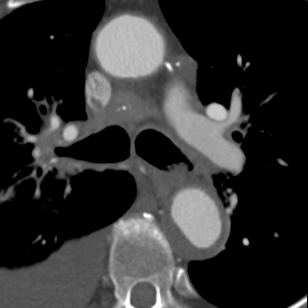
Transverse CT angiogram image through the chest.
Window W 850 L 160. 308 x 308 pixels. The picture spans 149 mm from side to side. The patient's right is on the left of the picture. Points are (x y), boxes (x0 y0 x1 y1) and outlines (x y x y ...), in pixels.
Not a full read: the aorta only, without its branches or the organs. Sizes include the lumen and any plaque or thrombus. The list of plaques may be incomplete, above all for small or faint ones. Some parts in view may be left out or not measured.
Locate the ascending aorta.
Outline (119 16 141 17 160 27 167 40 167 54 163 66 146 75 119 76 108 72 101 65 96 50 98 34).
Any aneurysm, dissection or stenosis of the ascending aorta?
Not aneurysmal, dissected or narrowed.
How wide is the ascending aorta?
About 32 mm across.
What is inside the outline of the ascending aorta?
Contrast-filled lumen: near 360 HU.
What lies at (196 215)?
Contrast-filled lumen of the descending thoracic aorta.
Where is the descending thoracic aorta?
Outline (186 181 198 181 210 187 225 213 224 237 217 247 200 257 188 257 178 253 169 244 164 233 164 213 169 195 179 184).
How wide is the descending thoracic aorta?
Short axis about 30 mm (oblique cut).
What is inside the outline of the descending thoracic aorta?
Contrast-filled lumen: (196 215). Non-calcified plaque or thrombus: (178 240), nearly circumferential, about 30 HU.
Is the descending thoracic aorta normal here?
Single lumen, without dissection or stenosis; this cut does not show the true width.